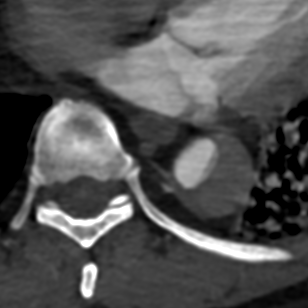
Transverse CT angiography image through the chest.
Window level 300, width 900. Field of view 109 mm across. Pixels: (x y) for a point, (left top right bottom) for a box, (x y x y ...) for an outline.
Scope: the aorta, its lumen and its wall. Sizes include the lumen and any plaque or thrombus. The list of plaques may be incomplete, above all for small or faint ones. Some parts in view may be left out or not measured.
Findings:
Descending thoracic aorta (174 140 247 209): dissected, with a true and a false lumen, diameter about 26 mm. True lumen: outline (195 140 211 140 218 149 198 182 186 188 174 176 174 163), on the right anterior side. False lumen: outline (226 140 234 140 243 147 243 161 247 167 245 194 230 207 203 209 193 201 191 194 201 176 207 178 212 173 209 164), on the left posterior side, near 110 HU.
Impression:
Dissection of the descending thoracic aorta.